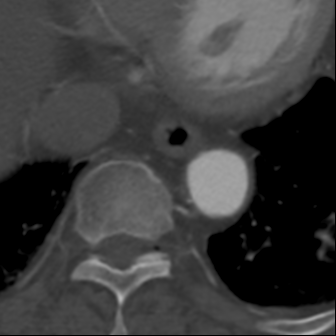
Transverse CT angiography image through the aorta.
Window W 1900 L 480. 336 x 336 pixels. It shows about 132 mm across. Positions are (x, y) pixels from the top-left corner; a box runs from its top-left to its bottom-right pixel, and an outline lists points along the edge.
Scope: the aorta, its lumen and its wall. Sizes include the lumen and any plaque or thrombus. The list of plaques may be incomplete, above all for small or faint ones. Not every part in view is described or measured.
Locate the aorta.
Outline (212, 149) (236, 152) (245, 159) (248, 169) (245, 200) (231, 216) (201, 214) (186, 200) (184, 193) (188, 162) (200, 152).
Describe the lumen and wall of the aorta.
Patent lumen: about 710 HU.
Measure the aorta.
About 27 mm across.
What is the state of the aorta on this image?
Single lumen, without aneurysm or stenosis.